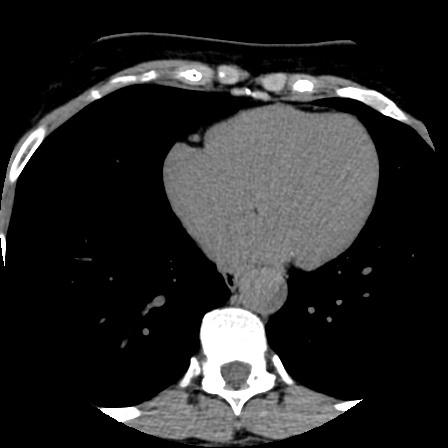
Transverse CT image through the chest.
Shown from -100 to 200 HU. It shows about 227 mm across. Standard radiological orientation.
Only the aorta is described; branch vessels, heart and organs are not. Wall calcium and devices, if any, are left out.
Aortic parts shown: descending aorta.
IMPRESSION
This is an unenhanced scan. Attenuation in the aorta is near 50 HU. No aortic aneurysm.